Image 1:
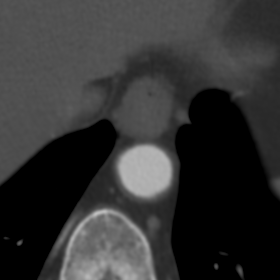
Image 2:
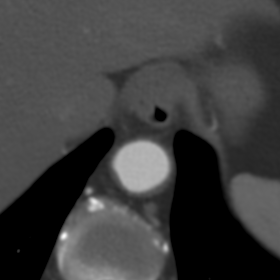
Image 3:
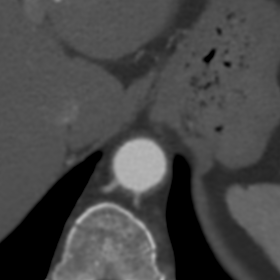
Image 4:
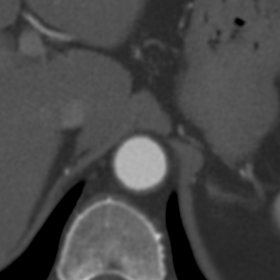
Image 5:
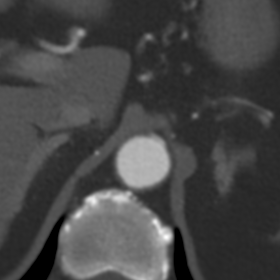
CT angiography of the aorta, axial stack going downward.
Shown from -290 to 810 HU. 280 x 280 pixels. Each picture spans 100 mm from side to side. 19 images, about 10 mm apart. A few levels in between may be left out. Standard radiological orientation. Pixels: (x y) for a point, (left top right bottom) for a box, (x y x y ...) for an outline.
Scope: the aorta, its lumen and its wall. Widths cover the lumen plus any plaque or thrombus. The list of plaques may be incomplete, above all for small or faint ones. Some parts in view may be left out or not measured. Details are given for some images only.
Image 4. Aorta (114 135 165 191): no aneurysm, dissection or stenosis, diameter about 19 mm.
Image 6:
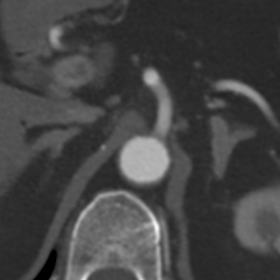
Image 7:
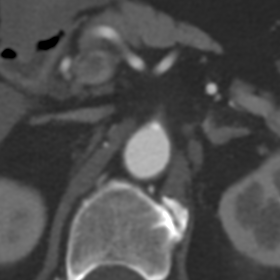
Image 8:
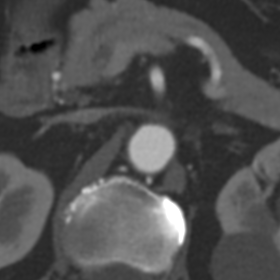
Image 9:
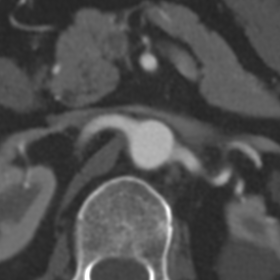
Image 8. Aorta (129 124 175 172): no aneurysm, dissection or stenosis, about 17 mm across.
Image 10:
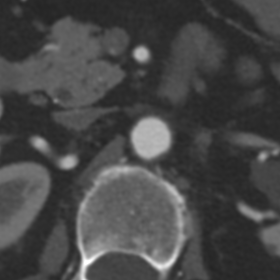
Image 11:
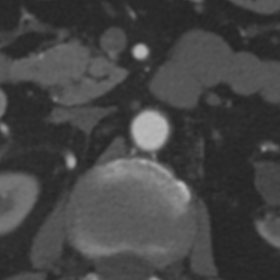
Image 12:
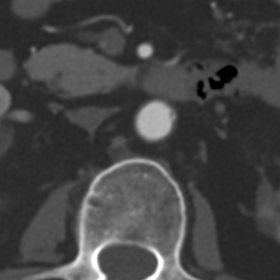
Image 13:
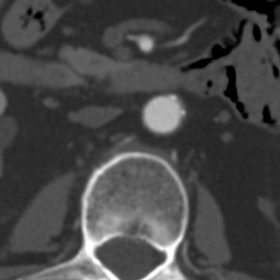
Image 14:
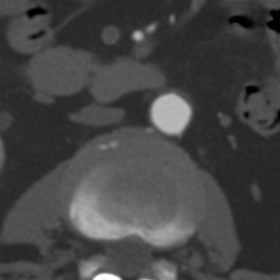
Image 11. Abdominal aorta (131 109 169 149): single lumen, without aneurysm or stenosis, about 14 mm across.
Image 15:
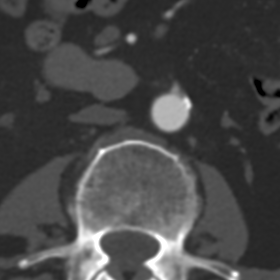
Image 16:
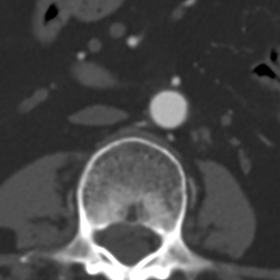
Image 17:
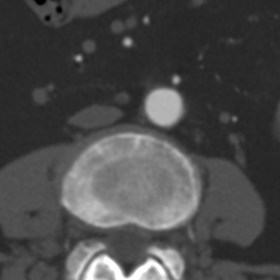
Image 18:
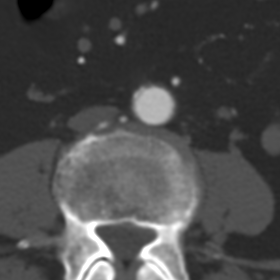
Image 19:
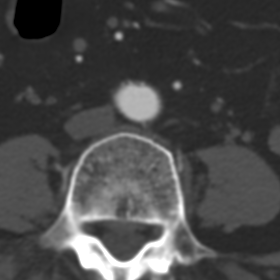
Image 18. Abdominal aorta (132 85 173 125): single lumen, without aneurysm or stenosis, diameter about 15 mm.
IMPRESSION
No aneurysm, dissection or stenosis on these images. Atherosclerosis, with aortic wall calcification.